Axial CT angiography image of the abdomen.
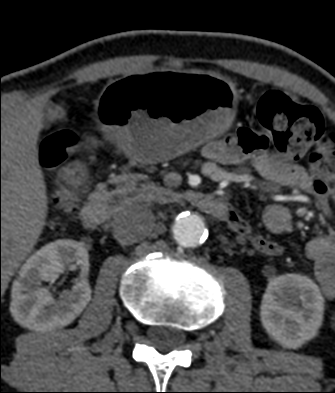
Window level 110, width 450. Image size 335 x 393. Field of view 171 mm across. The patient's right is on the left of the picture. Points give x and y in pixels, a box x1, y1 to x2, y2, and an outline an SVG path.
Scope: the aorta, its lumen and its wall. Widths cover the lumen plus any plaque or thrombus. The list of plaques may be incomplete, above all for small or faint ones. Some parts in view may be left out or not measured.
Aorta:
Abdominal aorta x1=172 y1=211 x2=209 y2=248: no aneurysm, dissection or stenosis, diameter about 20 mm. Patent lumen: outline M189 215H196L205 228L194 245H182L175 238L173 229L175 221L179 217Z. Wall calcification: (x=186, y=213), along the anterior wall; (x=205, y=235), along the left posterior wall.
IMPRESSION
No aneurysm, dissection or stenosis here. Atherosclerosis, with aortic wall calcification.